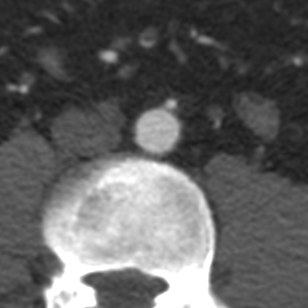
Transverse CT angiography image through the abdomen.
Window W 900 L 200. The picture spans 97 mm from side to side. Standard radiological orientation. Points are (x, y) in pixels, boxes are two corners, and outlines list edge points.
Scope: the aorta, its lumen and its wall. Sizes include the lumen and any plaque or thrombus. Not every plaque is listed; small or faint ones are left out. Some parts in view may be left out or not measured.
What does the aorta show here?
[{"segment": "abdominal aorta", "location": "outline (153, 110) (166, 110) (177, 121) (175, 141) (161, 152) (151, 152) (138, 141) (138, 121)", "finding": "no aneurysm, dissection or stenosis", "size": "about 13 mm across", "patent lumen": "near 370 HU"}]